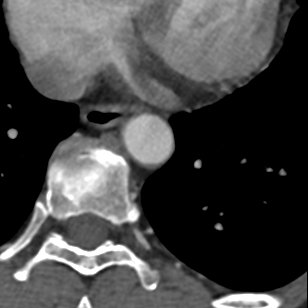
CT angiogram of the chest, axial slice.
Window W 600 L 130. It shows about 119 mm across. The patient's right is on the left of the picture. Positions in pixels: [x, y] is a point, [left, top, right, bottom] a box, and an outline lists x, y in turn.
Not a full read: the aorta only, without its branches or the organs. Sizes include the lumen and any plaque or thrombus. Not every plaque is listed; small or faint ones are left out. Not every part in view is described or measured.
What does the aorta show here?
[{"segment": "descending thoracic aorta", "location": "outline [139, 116, 158, 118, 169, 129, 170, 150, 158, 162, 142, 162, 126, 146, 126, 127]", "finding": "single lumen, without aneurysm or stenosis", "size": "about 18 mm across"}]